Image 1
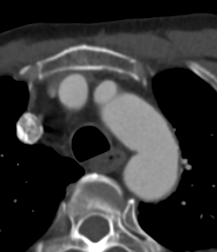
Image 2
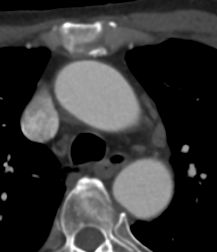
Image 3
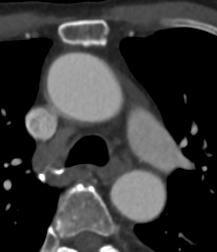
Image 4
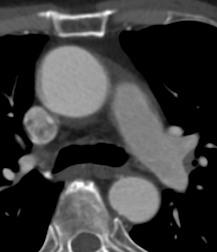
Consecutive axial CT angiogram images running from head to feet.
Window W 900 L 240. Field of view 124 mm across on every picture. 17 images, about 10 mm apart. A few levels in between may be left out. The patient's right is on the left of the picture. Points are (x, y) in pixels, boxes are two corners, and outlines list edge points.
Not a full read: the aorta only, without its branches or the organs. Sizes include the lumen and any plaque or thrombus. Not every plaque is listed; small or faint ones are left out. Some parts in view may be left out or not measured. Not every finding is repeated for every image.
Image 2. Ascending aorta (56, 60)-(138, 130): borderline calibre; not dissected or narrowed, short axis about 35 mm (oblique cut). Descending thoracic aorta (113, 159)-(171, 217): mildly dilated, diameter about 33 mm.
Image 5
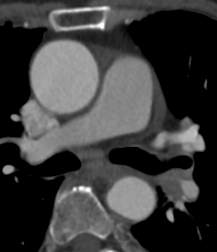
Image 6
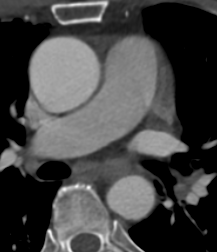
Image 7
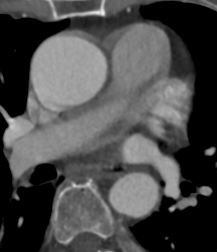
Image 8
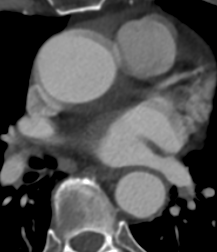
Image 5. Ascending aorta (31, 40)-(98, 112): mild dilatation, measuring 42 by 39 mm. Descending thoracic aorta (107, 176)-(154, 219): not aneurysmal, dissected or narrowed, 27 x 24 mm.
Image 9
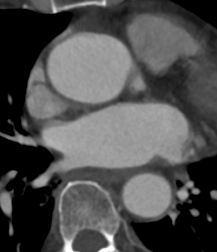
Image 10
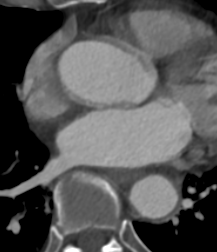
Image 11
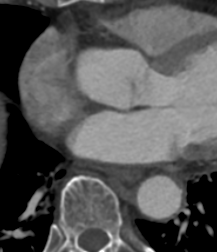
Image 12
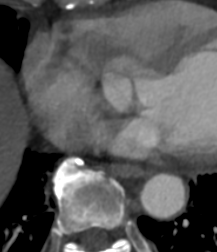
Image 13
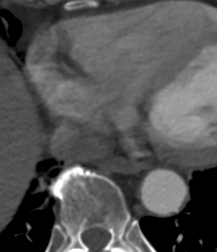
Image 12. Descending thoracic aorta (141, 174)-(184, 217): not aneurysmal, dissected or narrowed, measuring 26 by 24 mm.
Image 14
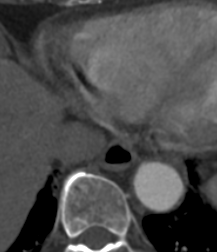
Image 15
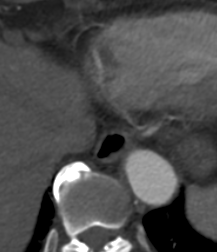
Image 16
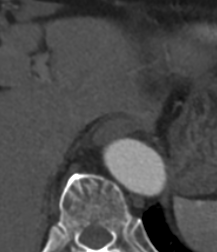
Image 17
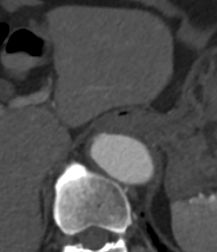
Image 16. Aorta (105, 139)-(165, 194): single lumen, without aneurysm or stenosis, short axis about 26 mm (oblique cut).
IMPRESSION
Mild dilatation of the ascending aorta and descending thoracic aorta, seen from images 2 to 9. In the parts described, no dissection or stenosis on these images. Atherosclerosis, with non-calcified plaque or thrombus.